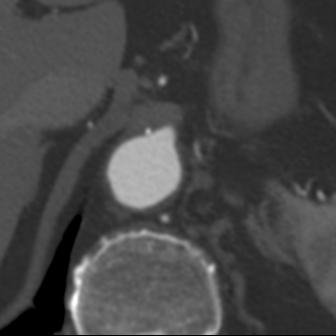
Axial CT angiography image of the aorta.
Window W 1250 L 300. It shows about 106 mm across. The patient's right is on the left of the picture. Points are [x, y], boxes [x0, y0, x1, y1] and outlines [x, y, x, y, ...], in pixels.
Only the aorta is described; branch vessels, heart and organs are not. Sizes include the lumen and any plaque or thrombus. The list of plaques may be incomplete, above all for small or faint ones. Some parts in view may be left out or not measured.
Aorta:
Aorta [107, 130, 180, 210]: single lumen, without aneurysm or stenosis, 26 x 23 mm.
Impression:
No aneurysm, dissection or stenosis here.